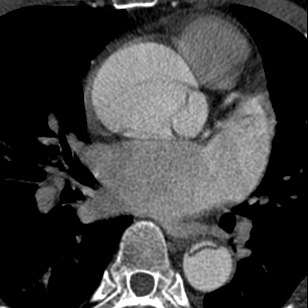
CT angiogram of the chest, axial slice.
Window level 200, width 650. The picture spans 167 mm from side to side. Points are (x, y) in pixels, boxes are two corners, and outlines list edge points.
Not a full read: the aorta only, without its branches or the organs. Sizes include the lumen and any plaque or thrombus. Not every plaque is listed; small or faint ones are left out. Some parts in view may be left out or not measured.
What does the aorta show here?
Ascending aorta: (93, 43)-(204, 136)
- finding: aneurysmal
- size: short axis about 48 mm (oblique cut)
- contrast-filled lumen: about 280 HU
Descending thoracic aorta: (183, 241)-(231, 291)
- finding: dissection
- size: about 27 mm across
- true lumen: (201, 244), on the anterior side
- false lumen: (208, 269), near 300 HU